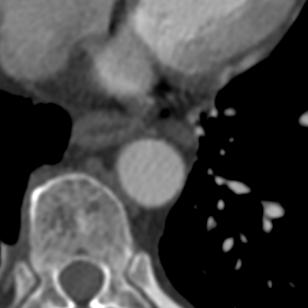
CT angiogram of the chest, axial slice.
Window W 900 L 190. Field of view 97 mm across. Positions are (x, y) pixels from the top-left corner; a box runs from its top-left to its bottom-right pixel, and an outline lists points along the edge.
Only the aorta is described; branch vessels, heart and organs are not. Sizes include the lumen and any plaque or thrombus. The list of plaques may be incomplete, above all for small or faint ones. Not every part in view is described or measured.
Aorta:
Descending aorta outline (142, 142) (162, 144) (177, 159) (179, 181) (160, 202) (140, 200) (123, 181) (123, 159): not aneurysmal, dissected or narrowed, about 19 mm across. Patent lumen: about 290 HU.
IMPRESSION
No aneurysm, dissection or stenosis here.